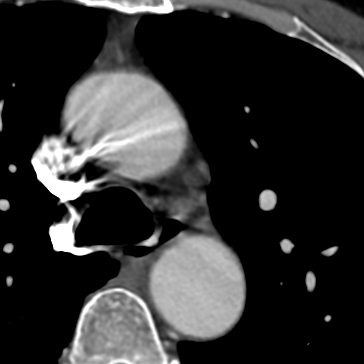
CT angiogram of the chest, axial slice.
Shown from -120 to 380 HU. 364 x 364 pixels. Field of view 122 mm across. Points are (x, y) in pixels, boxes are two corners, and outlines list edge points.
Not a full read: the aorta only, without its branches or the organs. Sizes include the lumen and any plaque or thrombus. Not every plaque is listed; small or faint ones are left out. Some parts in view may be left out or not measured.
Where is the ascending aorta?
(65, 70)-(186, 177).
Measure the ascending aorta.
Short axis about 33 mm (oblique cut).
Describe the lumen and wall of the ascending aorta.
Contrast-filled lumen: near 230 HU.
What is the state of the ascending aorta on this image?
No aneurysm, dissection or stenosis.
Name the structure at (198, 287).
Contrast-filled lumen of the descending thoracic aorta.
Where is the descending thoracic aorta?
(151, 237)-(244, 338).
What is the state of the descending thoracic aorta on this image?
Wider than usual; no dissection or stenosis.
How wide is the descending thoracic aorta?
Measuring 34 by 31 mm.
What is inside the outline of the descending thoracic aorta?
Contrast-filled lumen: near 230 HU.